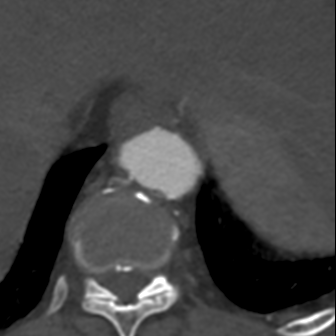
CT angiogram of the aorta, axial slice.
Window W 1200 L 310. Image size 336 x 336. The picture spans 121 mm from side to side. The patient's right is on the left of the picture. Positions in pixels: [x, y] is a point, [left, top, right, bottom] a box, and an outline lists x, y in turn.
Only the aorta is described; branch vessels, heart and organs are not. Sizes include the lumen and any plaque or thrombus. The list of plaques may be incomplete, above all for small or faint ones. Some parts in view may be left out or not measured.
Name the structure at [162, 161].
Lumen of the aorta.
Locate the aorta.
[120, 129, 199, 199].
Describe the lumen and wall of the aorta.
Lumen: near 480 HU.
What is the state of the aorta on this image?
Not aneurysmal, dissected or narrowed.
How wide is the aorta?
About 23 mm wide, cut at a slant.